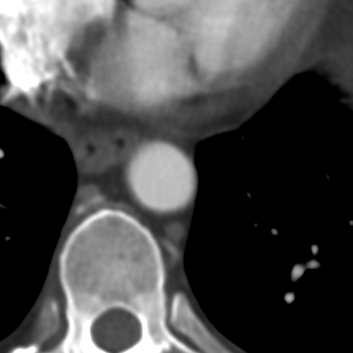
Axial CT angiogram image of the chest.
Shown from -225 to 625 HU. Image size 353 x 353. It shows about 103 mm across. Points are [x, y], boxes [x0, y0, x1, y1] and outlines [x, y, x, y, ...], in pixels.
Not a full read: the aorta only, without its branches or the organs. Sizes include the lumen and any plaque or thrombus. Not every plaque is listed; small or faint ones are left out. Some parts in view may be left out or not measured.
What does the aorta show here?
Descending aorta [129, 143, 192, 209]: no aneurysm, dissection or stenosis, measuring 21 by 18 mm.